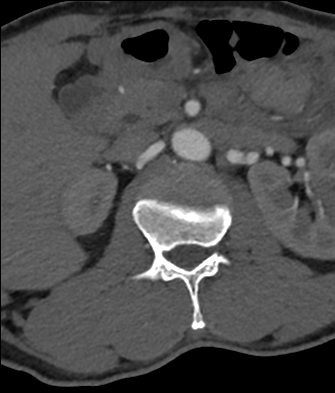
Axial CT angiogram image of the abdomen.
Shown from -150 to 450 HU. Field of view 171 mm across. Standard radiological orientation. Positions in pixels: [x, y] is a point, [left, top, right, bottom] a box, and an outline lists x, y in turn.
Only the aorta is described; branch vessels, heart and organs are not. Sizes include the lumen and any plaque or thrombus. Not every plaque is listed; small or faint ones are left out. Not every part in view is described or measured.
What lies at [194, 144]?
Lumen of the abdominal aorta.
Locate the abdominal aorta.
[173, 130, 207, 159].
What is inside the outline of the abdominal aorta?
Lumen: about 230 HU.
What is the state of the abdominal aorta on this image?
Single lumen, without aneurysm or stenosis.
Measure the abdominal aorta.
About 14 mm wide, cut at a slant.